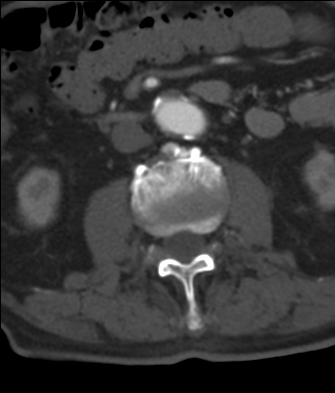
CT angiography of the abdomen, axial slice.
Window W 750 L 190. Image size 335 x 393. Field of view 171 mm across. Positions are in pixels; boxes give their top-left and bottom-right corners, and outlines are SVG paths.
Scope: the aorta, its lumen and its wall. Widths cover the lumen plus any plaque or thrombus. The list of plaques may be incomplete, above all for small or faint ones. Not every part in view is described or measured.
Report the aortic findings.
Abdominal aorta x1=153 y1=90 x2=203 y2=138: not aneurysmal, dissected or narrowed, about 20 mm wide, cut at a slant. Patent lumen: outline M182 99L192 103L202 114L203 125L198 133L184 134L172 130L167 131L165 127L162 128L155 116L164 102L181 101Z, near 360 HU. Non-calcified wall material: outline M169 90L181 93V99L166 100L165 97Z, on the anterior side. Wall calcification: (x=158, y=101), along the right anterior wall; (x=187, y=137), on the left posterior side.